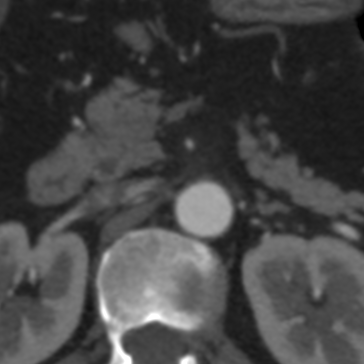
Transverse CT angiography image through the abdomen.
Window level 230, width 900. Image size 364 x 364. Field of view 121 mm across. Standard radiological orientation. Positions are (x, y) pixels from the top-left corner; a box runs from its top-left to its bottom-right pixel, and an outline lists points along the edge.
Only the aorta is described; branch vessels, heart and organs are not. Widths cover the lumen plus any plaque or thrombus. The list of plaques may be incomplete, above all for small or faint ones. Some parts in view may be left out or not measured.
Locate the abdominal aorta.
(177, 183)-(230, 235).
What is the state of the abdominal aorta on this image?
Single lumen, without aneurysm or stenosis.
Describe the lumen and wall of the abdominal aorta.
Patent lumen: about 360 HU.
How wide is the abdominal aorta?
Measuring 18 by 18 mm.